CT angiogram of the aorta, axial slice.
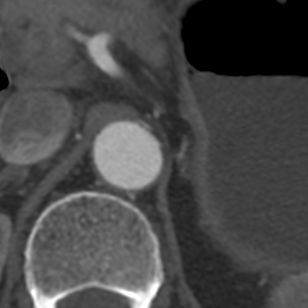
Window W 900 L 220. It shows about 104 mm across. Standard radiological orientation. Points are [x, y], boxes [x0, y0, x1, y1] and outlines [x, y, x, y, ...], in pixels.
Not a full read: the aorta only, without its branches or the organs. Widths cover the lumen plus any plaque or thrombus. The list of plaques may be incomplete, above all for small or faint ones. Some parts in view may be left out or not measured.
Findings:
Aorta [95, 120, 164, 187]: not aneurysmal, dissected or narrowed, measuring 24 by 23 mm. Lumen: near 360 HU.
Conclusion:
No aneurysm, dissection or stenosis here.